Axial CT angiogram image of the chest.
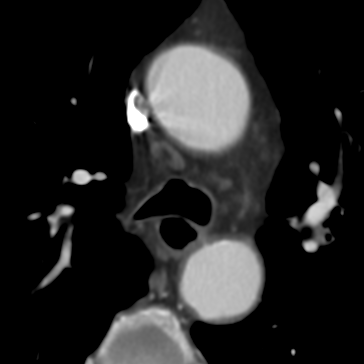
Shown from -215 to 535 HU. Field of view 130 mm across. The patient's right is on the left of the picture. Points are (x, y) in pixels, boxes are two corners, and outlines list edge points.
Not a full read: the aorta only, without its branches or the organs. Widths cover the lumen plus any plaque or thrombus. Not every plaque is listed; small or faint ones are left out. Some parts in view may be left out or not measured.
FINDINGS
Ascending aorta (148, 46)-(248, 150): slightly wide (borderline), with no dissection or stenosis, about 36 mm across. Patent lumen: about 340 HU.
Descending aorta (182, 241)-(260, 320): no aneurysm, dissection or stenosis, diameter about 29 mm.
Summary:
Borderline calibre of the ascending aorta.